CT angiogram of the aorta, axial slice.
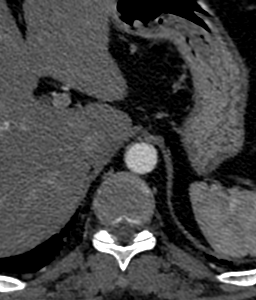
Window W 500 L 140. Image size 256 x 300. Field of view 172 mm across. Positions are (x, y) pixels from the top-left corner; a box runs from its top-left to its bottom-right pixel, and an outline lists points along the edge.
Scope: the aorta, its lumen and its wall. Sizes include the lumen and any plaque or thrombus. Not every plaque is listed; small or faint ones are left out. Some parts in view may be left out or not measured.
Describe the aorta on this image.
Aorta outline (136, 144) (151, 146) (155, 151) (155, 163) (148, 171) (135, 171) (127, 163) (127, 152): normal, measuring 20 by 19 mm.